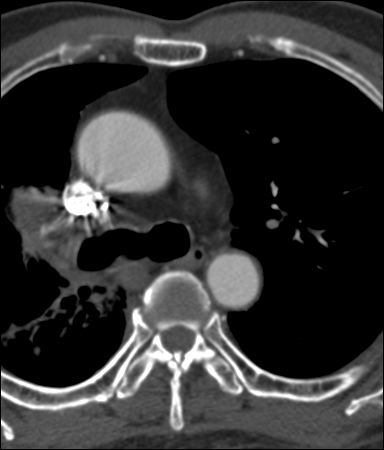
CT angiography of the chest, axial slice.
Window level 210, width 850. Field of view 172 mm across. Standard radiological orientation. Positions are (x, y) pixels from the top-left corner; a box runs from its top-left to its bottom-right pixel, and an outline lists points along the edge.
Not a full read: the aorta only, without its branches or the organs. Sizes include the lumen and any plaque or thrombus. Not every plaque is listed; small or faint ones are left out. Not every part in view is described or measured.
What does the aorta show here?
Ascending aorta: (78, 113)-(168, 191)
- finding: borderline calibre; not dissected or narrowed
- size: about 35 mm wide, cut at a slant
Descending aorta: (207, 249)-(257, 306)
- finding: not aneurysmal, dissected or narrowed
- size: 26 x 22 mm
- contrast-filled lumen: about 330 HU